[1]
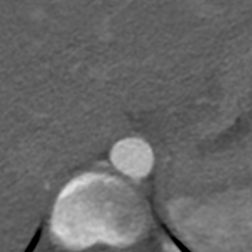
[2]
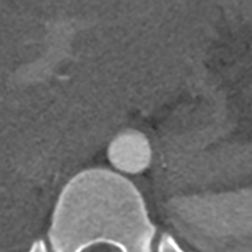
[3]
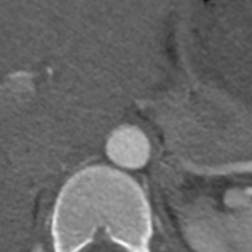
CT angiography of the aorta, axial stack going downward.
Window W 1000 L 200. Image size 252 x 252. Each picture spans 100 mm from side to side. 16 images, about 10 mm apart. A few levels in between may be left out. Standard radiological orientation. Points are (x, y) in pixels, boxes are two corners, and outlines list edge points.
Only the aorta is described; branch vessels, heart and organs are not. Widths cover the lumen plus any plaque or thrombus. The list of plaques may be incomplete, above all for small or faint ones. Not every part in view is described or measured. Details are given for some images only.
Image 2. Aorta outline (120, 134) (141, 134) (148, 141) (149, 161) (141, 170) (125, 171) (112, 163) (108, 148): unremarkable, about 16 mm across.
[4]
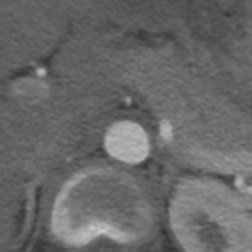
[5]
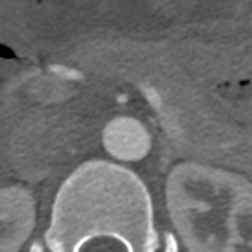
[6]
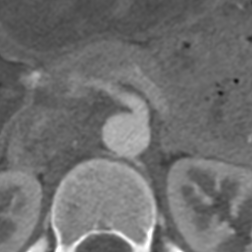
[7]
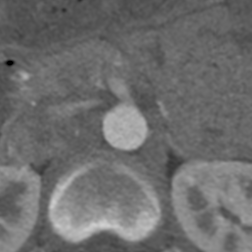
Image 4. Abdominal aorta outline (120, 122) (137, 123) (148, 139) (148, 154) (136, 163) (115, 158) (105, 146) (108, 129): unremarkable, measuring 18 by 16 mm.
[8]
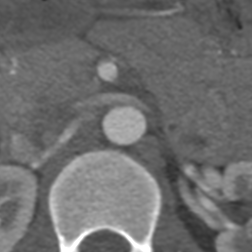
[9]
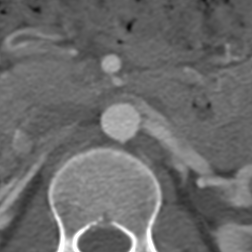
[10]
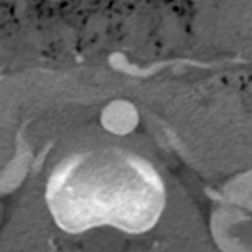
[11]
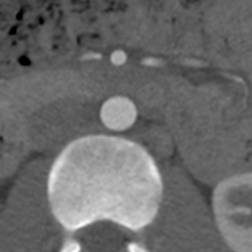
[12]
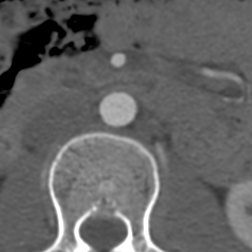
Image 8. Abdominal aorta outline (117, 107) (133, 107) (143, 116) (143, 132) (130, 143) (112, 141) (103, 129) (103, 120): normal, diameter about 16 mm.
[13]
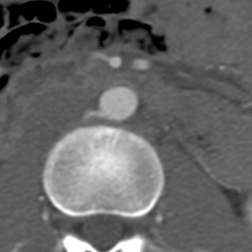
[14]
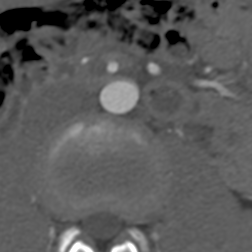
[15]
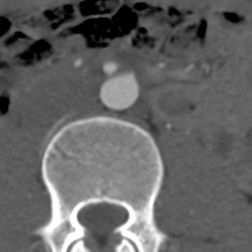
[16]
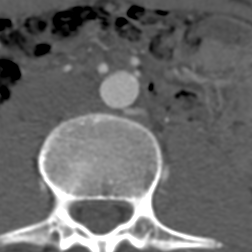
Image 13. Abdominal aorta outline (117, 86) (131, 90) (136, 97) (136, 105) (129, 116) (110, 119) (100, 112) (100, 98) (110, 88): normal, measuring 15 by 13 mm.
Conclusion:
Normal aorta on these images.